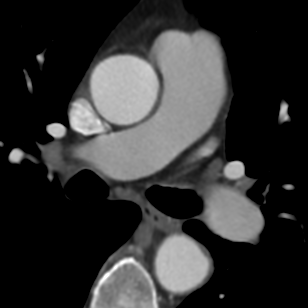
Axial CT angiography image of the chest.
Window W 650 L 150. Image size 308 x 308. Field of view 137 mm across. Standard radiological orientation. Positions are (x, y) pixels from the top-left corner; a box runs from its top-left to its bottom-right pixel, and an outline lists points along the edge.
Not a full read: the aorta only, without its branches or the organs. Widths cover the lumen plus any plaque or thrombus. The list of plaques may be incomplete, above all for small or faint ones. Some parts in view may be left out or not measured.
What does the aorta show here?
Proximal ascending aorta (91, 56)-(156, 122): single lumen, without aneurysm or stenosis, measuring 30 by 29 mm. Lumen: near 300 HU.
Descending aorta (156, 236)-(210, 291): no aneurysm, dissection or stenosis, diameter about 24 mm.